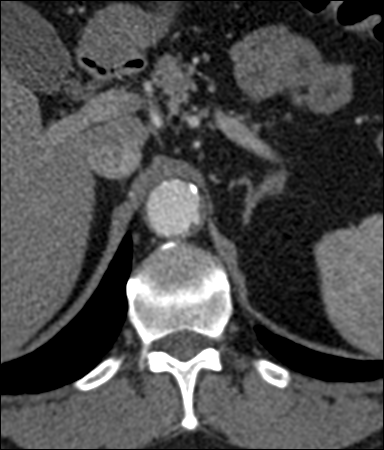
Transverse CT angiogram image through the aorta.
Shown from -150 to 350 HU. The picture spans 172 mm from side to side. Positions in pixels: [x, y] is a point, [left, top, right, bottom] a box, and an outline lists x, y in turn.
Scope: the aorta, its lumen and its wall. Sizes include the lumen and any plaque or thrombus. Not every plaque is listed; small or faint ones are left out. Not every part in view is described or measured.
Findings:
Aorta [149, 182, 203, 234]: not aneurysmal, dissected or narrowed, measuring 26 by 24 mm. Contrast-filled lumen: about 200 HU. Non-calcified wall material: [192, 227], on the left posterior side. Wall calcification: [194, 189], on the left anterior side.
Impression:
No aneurysm, dissection or stenosis here. Calcified plaque and non-calcified plaque or thrombus.